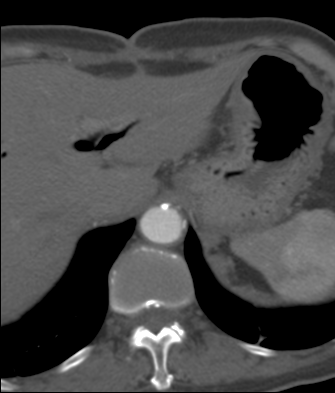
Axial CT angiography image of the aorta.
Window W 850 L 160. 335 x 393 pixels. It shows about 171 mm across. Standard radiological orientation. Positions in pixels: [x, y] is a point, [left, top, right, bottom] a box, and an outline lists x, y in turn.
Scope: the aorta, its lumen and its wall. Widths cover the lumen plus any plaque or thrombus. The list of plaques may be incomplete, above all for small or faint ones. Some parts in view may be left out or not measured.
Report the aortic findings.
[{"segment": "aorta", "location": "[140, 200, 185, 247]", "finding": "not aneurysmal, dissected or narrowed", "size": "measuring 24 by 23 mm", "patent lumen": "outline [153, 207, 159, 207, 167, 214, 172, 208, 184, 222, 180, 235, 176, 239, 169, 243, 158, 243, 144, 235, 140, 222, 144, 214], about 320 HU", "wall calcification": "[165, 206], on the anterior side"}]